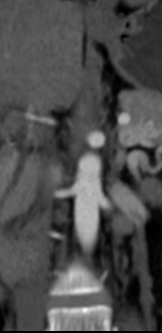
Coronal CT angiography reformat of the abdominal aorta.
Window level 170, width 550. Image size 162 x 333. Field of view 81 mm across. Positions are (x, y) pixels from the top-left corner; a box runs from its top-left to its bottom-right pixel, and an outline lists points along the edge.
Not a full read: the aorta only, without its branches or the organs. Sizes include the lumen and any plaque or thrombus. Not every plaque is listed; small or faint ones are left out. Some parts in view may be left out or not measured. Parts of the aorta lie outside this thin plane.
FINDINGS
Abdominal aorta (72, 155)-(105, 243): normal, greatest width here about 13 mm.
Impression:
Normal aorta here.